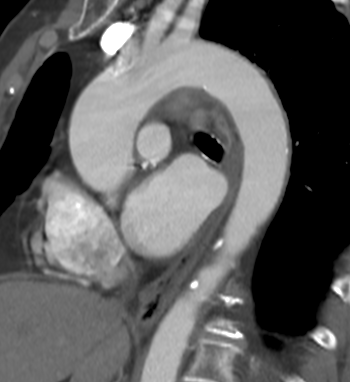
Oblique sagittal (candy-cane) CT angiography reformat of the thoracic aorta.
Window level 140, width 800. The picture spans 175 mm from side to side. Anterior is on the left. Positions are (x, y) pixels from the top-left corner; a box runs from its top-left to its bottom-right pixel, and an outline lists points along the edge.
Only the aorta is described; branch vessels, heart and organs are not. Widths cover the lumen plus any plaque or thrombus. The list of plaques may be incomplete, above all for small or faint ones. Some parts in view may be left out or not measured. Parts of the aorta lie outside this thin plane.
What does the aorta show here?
Aorta from the ascending part to the abdominal part (70, 39)-(291, 381): no aneurysm, dissection or stenosis, greatest width here about 31 mm. Wall calcification: (194, 284); (219, 243).